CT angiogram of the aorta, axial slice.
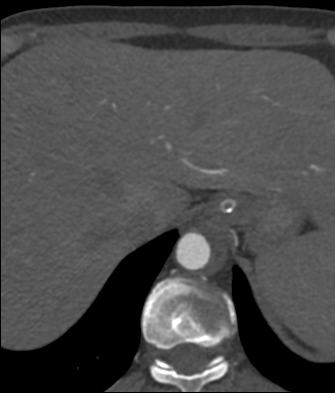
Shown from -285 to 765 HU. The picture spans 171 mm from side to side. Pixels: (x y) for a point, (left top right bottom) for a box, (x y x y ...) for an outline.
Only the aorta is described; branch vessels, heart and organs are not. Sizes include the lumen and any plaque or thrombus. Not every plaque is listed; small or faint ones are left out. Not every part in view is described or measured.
FINDINGS
Aorta (176 227 226 274): dissection, about 25 mm across. True lumen: (193 251), along the right wall, about 450 HU. False lumen: outline (196 227 214 229 220 234 226 245 223 262 218 269 211 273 195 273 210 261 211 256 210 244 205 236 194 231), on the left side, near 30 HU.
IMPRESSION
Dissection of the aorta.